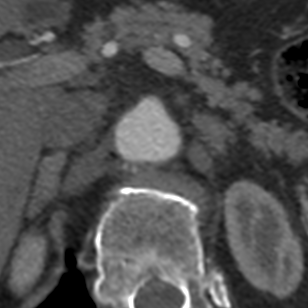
Transverse CT angiography image through the abdomen.
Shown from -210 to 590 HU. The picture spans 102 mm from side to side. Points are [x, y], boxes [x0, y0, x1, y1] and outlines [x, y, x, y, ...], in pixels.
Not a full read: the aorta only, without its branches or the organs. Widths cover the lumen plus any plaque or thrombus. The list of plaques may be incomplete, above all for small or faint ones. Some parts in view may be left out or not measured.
Findings:
Abdominal aorta [116, 108, 178, 160]: single lumen, without aneurysm or stenosis, short axis about 18 mm (oblique cut). Contrast-filled lumen: near 300 HU.
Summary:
No aneurysm, dissection or stenosis here.